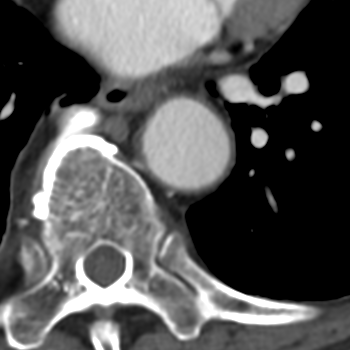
Transverse CT angiography image through the chest.
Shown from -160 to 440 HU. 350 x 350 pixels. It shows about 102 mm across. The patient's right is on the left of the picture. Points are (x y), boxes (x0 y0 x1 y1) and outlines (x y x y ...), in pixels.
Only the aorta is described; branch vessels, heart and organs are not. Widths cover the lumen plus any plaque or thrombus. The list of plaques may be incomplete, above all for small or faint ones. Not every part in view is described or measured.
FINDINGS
Descending aorta (141 99 230 192): single lumen, without aneurysm or stenosis, diameter about 27 mm. Contrast-filled lumen: near 270 HU.
Summary:
No aneurysm, dissection or stenosis here.